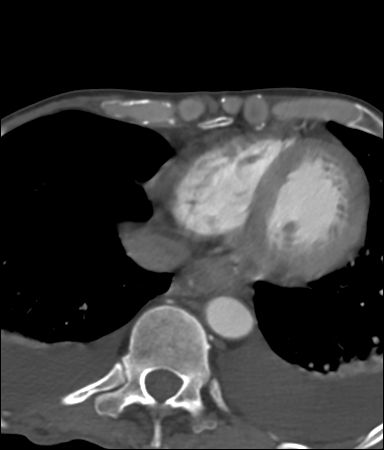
Transverse CT angiogram image through the aorta.
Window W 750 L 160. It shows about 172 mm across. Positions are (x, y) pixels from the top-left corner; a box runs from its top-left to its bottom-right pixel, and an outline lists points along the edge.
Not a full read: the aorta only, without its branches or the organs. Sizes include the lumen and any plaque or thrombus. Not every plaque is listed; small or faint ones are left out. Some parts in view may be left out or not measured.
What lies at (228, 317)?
Patent lumen of the aorta.
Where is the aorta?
Outline (219, 297) (236, 300) (249, 313) (251, 327) (242, 335) (222, 335) (216, 332) (207, 320) (209, 304).
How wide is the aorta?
Short axis about 16 mm (oblique cut).
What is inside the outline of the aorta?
Patent lumen: near 290 HU.
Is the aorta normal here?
Not aneurysmal, dissected or narrowed.